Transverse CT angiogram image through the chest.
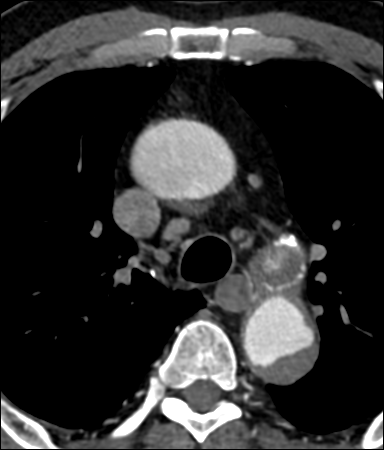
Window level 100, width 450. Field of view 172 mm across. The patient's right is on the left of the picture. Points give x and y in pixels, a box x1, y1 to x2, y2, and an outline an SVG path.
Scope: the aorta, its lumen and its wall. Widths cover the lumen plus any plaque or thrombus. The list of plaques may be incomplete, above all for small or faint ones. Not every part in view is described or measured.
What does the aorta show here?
Ascending aorta: x1=134 y1=120 x2=233 y2=198
- finding: slightly wide (borderline), with no dissection or stenosis
- size: short axis about 35 mm (oblique cut)
Descending thoracic aorta: x1=242 y1=236 x2=317 y2=383
- finding: non-enhancing wall thickening beside a narrowed lumen
- size: long axis about 67 mm
- lumen: outline M272 297H282L297 309L302 315L303 324L311 332V341L291 353L281 354L271 363L261 365L253 363L245 349L246 326L255 311Z, 40% of the cross-section, about 230 HU
- wall thickening: outline M274 236H292L296 242V246L289 243L282 246L290 252L297 267V272L290 278L297 281L305 276L299 297L314 331L305 325L299 310L282 296L266 299L248 321L243 323L251 300L252 261L256 260L254 255Z; outline M312 333L317 335L315 363L299 380L272 383L252 369V365H270L278 357L306 347L312 341Z